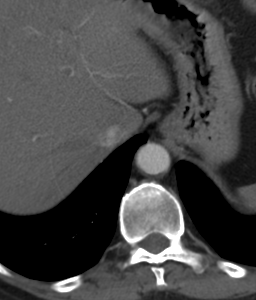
Transverse CT angiogram image through the aorta.
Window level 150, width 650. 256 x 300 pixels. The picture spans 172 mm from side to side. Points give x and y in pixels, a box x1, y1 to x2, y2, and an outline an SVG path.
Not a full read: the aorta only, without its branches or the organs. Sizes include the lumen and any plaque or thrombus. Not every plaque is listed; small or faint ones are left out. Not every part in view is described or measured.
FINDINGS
Aorta x1=137 y1=144 x2=168 y2=175: no aneurysm, dissection or stenosis, diameter about 22 mm. Lumen: near 230 HU.
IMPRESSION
No aneurysm, dissection or stenosis here.